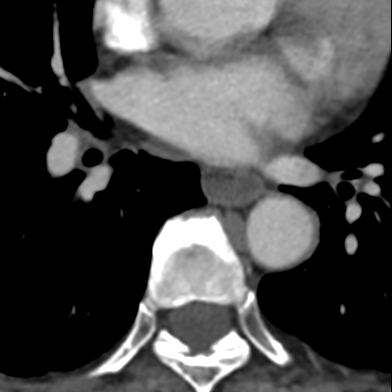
Axial CT angiogram image of the chest.
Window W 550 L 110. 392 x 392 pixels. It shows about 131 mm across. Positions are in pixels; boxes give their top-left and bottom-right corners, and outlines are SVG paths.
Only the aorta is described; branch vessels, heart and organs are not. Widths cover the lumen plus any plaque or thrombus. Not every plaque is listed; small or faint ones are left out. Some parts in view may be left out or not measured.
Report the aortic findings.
Descending aorta x1=246 y1=196 x2=313 y2=266: no aneurysm, dissection or stenosis, about 23 mm across. Patent lumen: near 210 HU.